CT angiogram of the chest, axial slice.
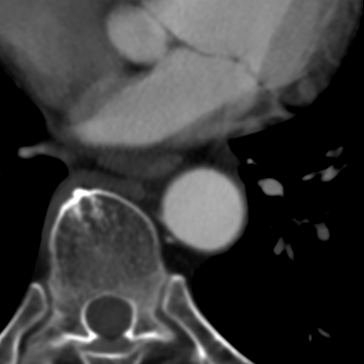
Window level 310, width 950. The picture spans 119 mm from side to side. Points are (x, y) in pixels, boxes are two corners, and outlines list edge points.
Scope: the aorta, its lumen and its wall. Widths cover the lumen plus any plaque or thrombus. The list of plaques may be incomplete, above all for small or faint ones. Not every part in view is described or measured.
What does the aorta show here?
Descending thoracic aorta (163, 169)-(242, 250): unremarkable, about 26 mm across.